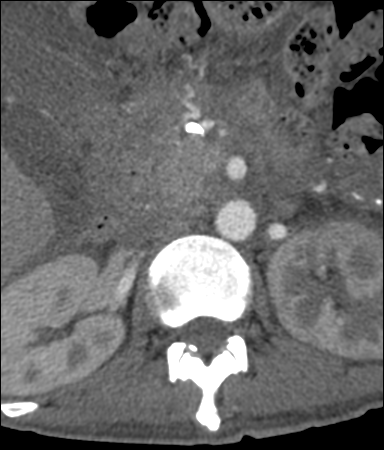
Transverse CT angiogram image through the abdomen.
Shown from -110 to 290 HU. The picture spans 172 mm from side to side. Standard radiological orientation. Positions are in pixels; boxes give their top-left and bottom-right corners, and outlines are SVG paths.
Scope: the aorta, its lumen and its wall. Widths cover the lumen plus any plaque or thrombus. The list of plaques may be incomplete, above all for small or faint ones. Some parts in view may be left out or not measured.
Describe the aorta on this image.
Abdominal aorta outline M231 201H243L254 213V227L243 239L226 237L218 229L219 212Z: not aneurysmal, dissected or narrowed, 18 x 16 mm.